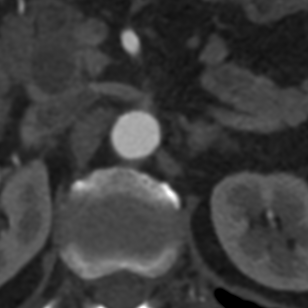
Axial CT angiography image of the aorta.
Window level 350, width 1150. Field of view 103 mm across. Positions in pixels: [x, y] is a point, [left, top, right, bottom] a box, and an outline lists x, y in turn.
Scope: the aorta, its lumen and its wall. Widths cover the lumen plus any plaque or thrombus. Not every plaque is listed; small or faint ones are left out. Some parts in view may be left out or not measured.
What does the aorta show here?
Aorta [112, 110, 159, 159]: no aneurysm, dissection or stenosis, diameter about 17 mm.